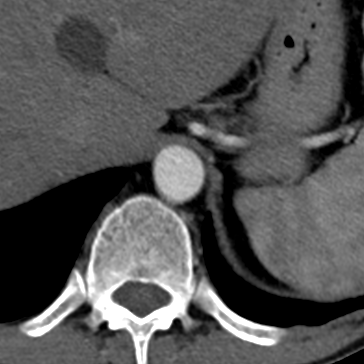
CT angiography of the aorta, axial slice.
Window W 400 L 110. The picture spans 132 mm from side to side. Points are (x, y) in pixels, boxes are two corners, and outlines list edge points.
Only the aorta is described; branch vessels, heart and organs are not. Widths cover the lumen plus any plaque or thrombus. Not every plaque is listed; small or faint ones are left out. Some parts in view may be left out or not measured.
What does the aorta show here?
Aorta: outline (168, 145) (185, 147) (202, 163) (203, 181) (198, 190) (185, 200) (170, 200) (154, 179) (156, 157)
- finding: not aneurysmal, dissected or narrowed
- size: measuring 20 by 18 mm